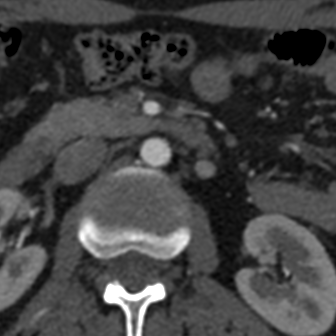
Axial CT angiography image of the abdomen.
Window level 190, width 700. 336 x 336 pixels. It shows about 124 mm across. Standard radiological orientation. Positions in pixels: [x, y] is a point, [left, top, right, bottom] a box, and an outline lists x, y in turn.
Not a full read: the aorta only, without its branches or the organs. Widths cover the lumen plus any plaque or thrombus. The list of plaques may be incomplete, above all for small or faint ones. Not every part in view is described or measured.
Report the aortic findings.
[{"segment": "abdominal aorta", "location": "outline [149, 140, 159, 140, 166, 145, 168, 157, 161, 164, 151, 164, 142, 157, 142, 147]", "finding": "unremarkable", "size": "measuring 10 by 9 mm"}]